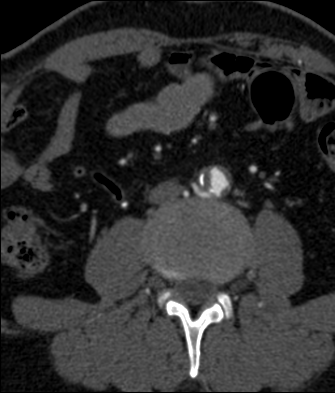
Axial CT angiography image of the abdomen.
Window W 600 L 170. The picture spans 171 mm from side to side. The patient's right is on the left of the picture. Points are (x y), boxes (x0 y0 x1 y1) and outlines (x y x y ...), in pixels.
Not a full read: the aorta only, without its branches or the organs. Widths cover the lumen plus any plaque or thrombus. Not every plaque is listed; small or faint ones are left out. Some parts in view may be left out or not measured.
FINDINGS
Abdominal aorta outline (211 165 221 166 231 177 230 187 219 197 211 197 206 194 199 185 199 174): luminal narrowing, diameter about 17 mm. Contrast-filled lumen: outline (213 168 219 170 227 181 227 185 220 191 211 183), taking 35% of the vessel's area, about 320 HU. Non-calcified plaque or thrombus: outline (211 165 213 167 210 170 210 194 208 195 203 191 207 182 204 180 204 169), on the right side; outline (216 165 227 170 231 177 230 182 215 167), along the left anterior wall. Calcified plaque: (201 179), along the right wall.
Summary:
Stenosis of the abdominal aorta. Calcified plaque.